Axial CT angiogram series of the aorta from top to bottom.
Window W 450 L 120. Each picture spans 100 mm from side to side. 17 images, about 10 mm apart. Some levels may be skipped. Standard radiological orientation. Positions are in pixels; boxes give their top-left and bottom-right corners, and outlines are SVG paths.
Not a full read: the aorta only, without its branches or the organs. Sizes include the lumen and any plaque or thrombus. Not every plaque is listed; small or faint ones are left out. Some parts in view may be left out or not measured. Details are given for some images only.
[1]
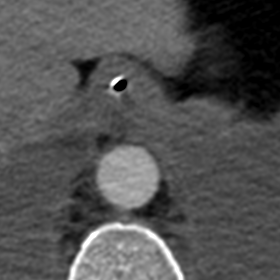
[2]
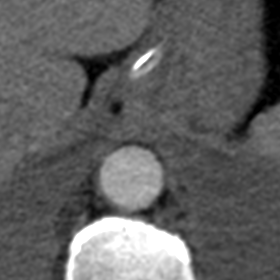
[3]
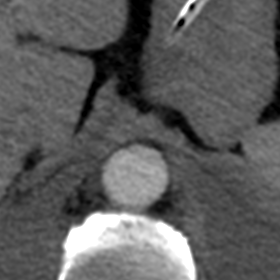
Image 1. Aorta x1=98 y1=146 x2=159 y2=208: single lumen, without aneurysm or stenosis, about 22 mm across.
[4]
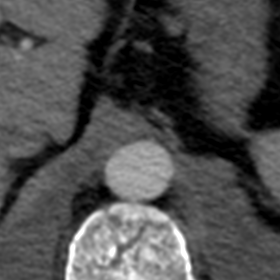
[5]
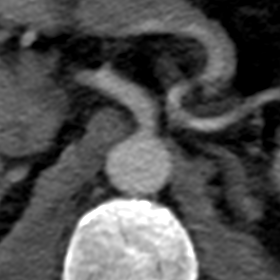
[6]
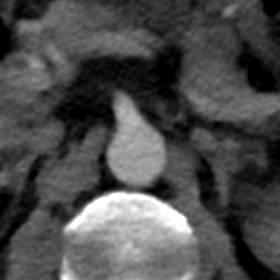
Image 5. Aorta x1=107 y1=129 x2=174 y2=195: no aneurysm, dissection or stenosis, diameter about 23 mm.
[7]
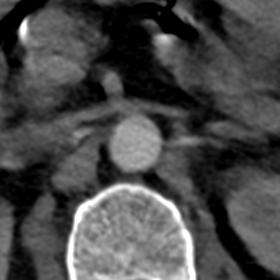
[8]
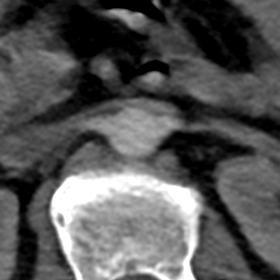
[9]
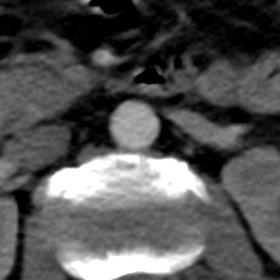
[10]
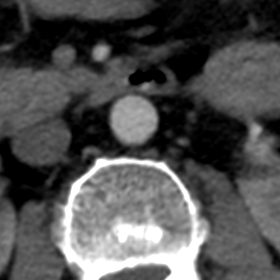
Image 10. Abdominal aorta x1=111 y1=97 x2=155 y2=143: not aneurysmal, dissected or narrowed, measuring 17 by 16 mm.
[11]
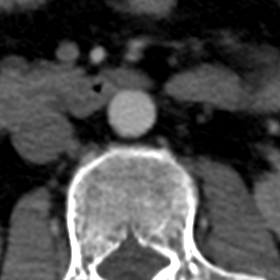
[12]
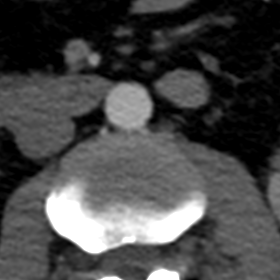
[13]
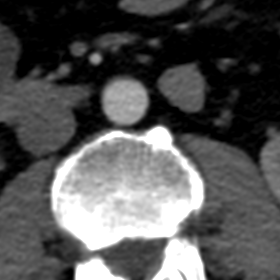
Image 12. Abdominal aorta x1=105 y1=84 x2=151 y2=130: no aneurysm, dissection or stenosis, 17 x 16 mm.
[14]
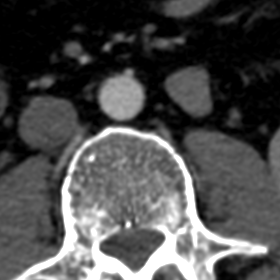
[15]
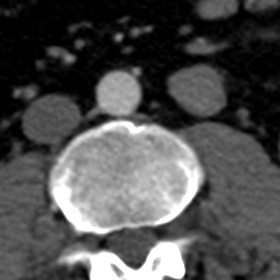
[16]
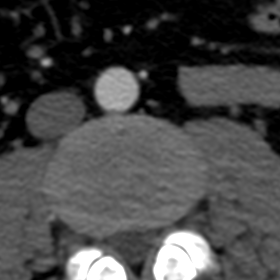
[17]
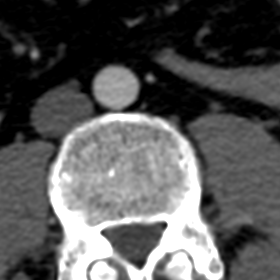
Image 14. Abdominal aorta x1=100 y1=76 x2=142 y2=118: not aneurysmal, dissected or narrowed, 16 x 15 mm.
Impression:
No aneurysm, dissection or stenosis on these images.